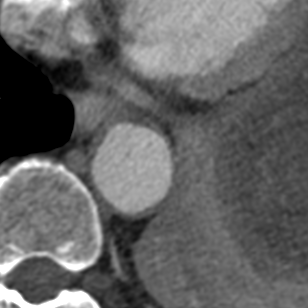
Axial CT angiography image of the chest.
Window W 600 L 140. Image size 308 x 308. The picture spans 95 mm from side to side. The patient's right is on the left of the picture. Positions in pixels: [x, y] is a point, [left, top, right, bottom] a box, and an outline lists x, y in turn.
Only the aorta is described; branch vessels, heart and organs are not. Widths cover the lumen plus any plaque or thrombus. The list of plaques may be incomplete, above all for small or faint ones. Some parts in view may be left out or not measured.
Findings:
Descending thoracic aorta outline [115, 126, 146, 128, 166, 143, 170, 163, 166, 192, 142, 209, 119, 209, 104, 196, 95, 180, 95, 157]: single lumen, without aneurysm or stenosis, 26 x 24 mm. Patent lumen: about 220 HU.
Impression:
No aneurysm, dissection or stenosis here.